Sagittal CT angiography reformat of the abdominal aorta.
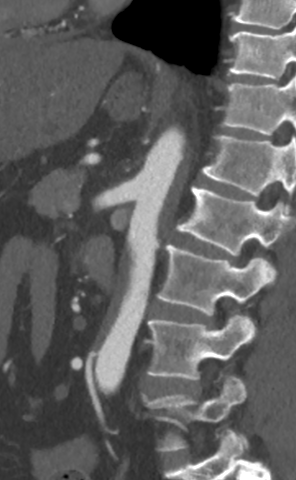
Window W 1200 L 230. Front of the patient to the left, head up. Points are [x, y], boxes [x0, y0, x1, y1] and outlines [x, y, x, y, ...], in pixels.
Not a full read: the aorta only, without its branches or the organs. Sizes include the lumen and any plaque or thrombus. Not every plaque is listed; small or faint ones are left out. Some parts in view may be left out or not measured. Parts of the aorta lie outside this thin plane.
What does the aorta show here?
Abdominal aorta outline [175, 128, 183, 136, 181, 153, 188, 156, 188, 173, 170, 225, 154, 253, 142, 318, 126, 361, 102, 357, 96, 344, 117, 298, 121, 261, 137, 203, 128, 200, 128, 194, 133, 179, 145, 167, 153, 146, 163, 133]: dissected, with a true and a false lumen. True lumen: outline [175, 128, 183, 136, 181, 159, 157, 213, 155, 239, 158, 247, 154, 249, 142, 318, 126, 360, 102, 357, 99, 350, 120, 313, 135, 264, 128, 232, 137, 202, 129, 200, 128, 194, 133, 179, 145, 167, 153, 146, 163, 133], about 520 HU. False lumen: [124, 279]; [168, 210].
Abdominal aorta [96, 357, 126, 393]: not aneurysmal, dissected or narrowed.